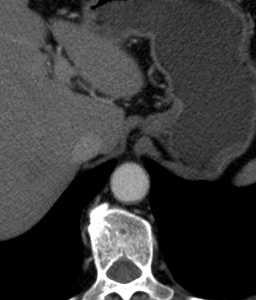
Transverse CT angiography image through the aorta.
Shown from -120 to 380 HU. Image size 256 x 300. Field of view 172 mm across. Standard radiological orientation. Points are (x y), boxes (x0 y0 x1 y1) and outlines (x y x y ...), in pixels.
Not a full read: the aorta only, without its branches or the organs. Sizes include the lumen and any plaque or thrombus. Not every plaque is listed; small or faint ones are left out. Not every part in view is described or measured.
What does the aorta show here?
[{"segment": "aorta", "location": "(111 163 148 201)", "finding": "not aneurysmal, dissected or narrowed", "size": "26 x 25 mm", "lumen": "about 200 HU"}]